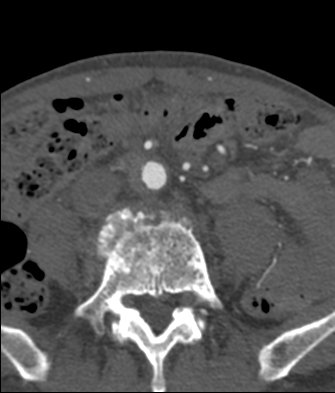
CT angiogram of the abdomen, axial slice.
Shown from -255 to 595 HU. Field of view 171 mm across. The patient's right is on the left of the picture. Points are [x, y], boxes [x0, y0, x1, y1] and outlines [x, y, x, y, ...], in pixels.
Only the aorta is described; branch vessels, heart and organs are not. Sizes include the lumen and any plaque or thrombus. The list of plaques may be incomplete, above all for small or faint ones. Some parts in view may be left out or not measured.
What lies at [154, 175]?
Contrast-filled lumen of the abdominal aorta.
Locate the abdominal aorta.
[136, 162, 165, 189].
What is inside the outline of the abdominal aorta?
Contrast-filled lumen: outline [147, 162, 156, 162, 164, 169, 164, 184, 156, 189, 149, 188, 141, 178].
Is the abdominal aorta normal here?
Not aneurysmal, dissected or narrowed.
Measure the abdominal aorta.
Diameter about 15 mm.